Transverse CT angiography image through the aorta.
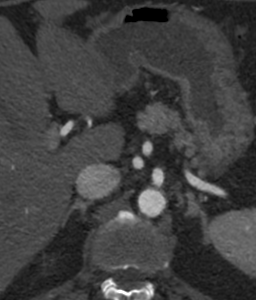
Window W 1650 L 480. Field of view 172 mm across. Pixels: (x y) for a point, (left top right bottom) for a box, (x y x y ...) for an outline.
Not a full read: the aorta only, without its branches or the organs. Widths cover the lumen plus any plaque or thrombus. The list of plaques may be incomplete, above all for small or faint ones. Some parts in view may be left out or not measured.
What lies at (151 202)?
Patent lumen of the aorta.
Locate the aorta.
Outline (148 188 159 191 165 199 164 207 155 216 148 216 143 213 138 205 140 194).
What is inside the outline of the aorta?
Patent lumen: near 780 HU.
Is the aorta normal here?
No aneurysm, dissection or stenosis.
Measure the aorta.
About 19 mm across.